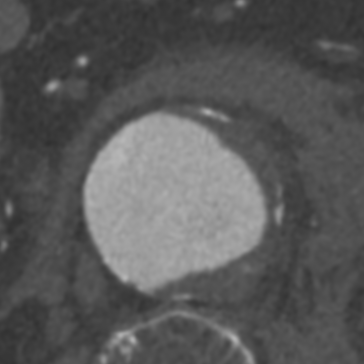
CT angiogram of the abdomen, axial slice.
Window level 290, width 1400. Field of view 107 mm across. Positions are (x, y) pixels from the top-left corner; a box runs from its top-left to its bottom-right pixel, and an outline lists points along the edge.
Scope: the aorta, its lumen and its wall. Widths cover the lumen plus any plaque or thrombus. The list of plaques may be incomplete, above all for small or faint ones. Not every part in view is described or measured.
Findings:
Abdominal aorta outline (177, 109) (212, 109) (246, 127) (269, 155) (278, 184) (280, 222) (260, 267) (234, 288) (205, 297) (166, 290) (145, 292) (126, 283) (101, 258) (85, 219) (83, 175) (94, 153) (127, 122) (147, 113): aneurysmal, 59 x 56 mm. Patent lumen: outline (156, 111) (164, 111) (168, 125) (174, 119) (207, 127) (244, 159) (267, 212) (262, 240) (253, 249) (161, 288) (138, 281) (129, 267) (120, 274) (106, 263) (87, 228) (83, 205) (83, 189) (103, 146) (127, 122). Non-calcified plaque or thrombus: outline (242, 256) (244, 262) (235, 274) (241, 275) (248, 268) (253, 273) (230, 290) (191, 297) (188, 292) (167, 292) (164, 288) (186, 275) (213, 271) (225, 259) (231, 262), on the posterior side; outline (233, 121) (246, 127) (269, 155) (276, 173) (276, 181) (271, 185) (256, 181) (247, 161) (224, 146) (212, 131) (217, 124) (230, 127), on the left anterior side; outline (267, 226) (275, 227) (276, 235) (269, 253) (256, 268) (248, 252) (263, 240), on the left posterior side.
Conclusion:
Aneurysm of the abdominal aorta. Non-calcified plaque or thrombus.